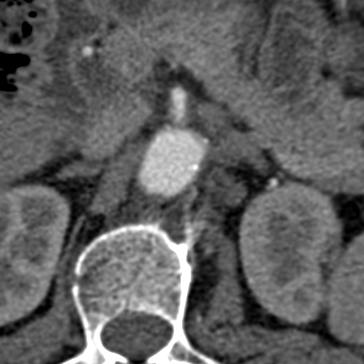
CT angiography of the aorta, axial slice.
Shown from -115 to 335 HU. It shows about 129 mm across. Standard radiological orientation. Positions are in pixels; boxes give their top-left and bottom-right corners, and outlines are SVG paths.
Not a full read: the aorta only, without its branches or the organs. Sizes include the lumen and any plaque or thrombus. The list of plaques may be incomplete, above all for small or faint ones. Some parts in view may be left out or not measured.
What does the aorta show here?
Aorta x1=142 y1=126 x2=201 y2=193: single lumen, without aneurysm or stenosis, short axis about 19 mm (oblique cut).